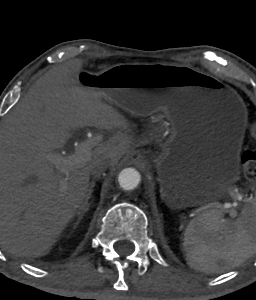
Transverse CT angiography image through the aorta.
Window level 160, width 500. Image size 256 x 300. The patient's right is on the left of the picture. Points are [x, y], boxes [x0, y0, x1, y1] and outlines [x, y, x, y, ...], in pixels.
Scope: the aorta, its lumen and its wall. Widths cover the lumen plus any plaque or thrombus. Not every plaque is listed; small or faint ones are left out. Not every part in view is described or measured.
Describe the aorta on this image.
Aorta: [117, 167, 141, 191]
- finding: not aneurysmal, dissected or narrowed
- patent lumen: outline [128, 168, 133, 169, 138, 173, 139, 180, 135, 186, 126, 189, 121, 186, 119, 175, 124, 169]
- non-calcified wall material: [135, 188], on the left posterior side